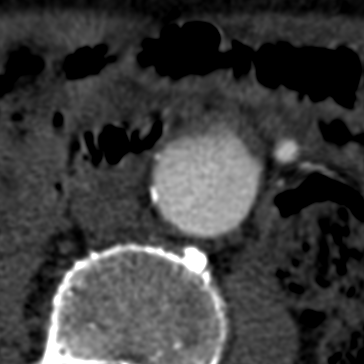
Axial CT angiogram image of the abdomen.
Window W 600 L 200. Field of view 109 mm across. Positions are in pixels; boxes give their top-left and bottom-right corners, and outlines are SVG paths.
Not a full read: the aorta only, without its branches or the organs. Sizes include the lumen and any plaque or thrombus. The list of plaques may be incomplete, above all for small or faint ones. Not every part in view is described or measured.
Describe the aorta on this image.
Abdominal aorta x1=150 y1=115 x2=261 y2=235: aneurysmal dilatation, 37 x 32 mm. Contrast-filled lumen: outline M227 135L238 139L259 167L255 196L246 214L231 228L216 235L184 232L159 207L164 200L159 198V184L155 180L157 154L185 139Z, about 290 HU. Non-calcified plaque or thrombus: (x=212, y=125), along the anterior wall, about 70 HU. Calcified plaque: (x=155, y=196), on the right side.